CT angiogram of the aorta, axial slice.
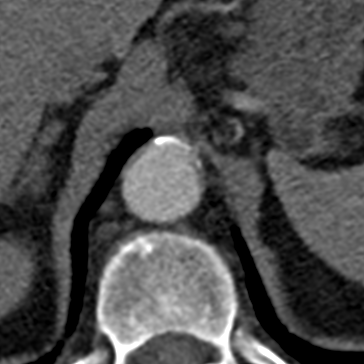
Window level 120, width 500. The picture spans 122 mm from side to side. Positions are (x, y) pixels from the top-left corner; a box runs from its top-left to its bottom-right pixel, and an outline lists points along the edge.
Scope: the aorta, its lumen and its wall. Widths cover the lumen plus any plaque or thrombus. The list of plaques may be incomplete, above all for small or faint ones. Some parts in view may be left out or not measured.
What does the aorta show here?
[{"segment": "aorta", "location": "(123, 135)-(199, 220)", "finding": "single lumen, without aneurysm or stenosis", "size": "about 27 mm across", "wall calcification": "(159, 140), along the anterior wall"}]